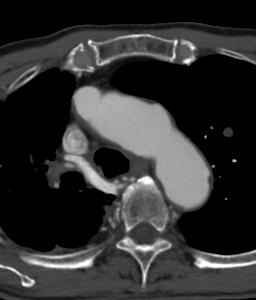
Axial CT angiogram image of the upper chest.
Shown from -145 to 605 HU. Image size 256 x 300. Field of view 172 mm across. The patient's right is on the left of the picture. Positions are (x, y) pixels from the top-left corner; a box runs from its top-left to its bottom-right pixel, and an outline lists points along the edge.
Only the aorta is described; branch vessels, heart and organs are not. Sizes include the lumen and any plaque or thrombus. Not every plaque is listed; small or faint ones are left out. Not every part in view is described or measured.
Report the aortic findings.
Aortic arch: outline (89, 86) (138, 100) (151, 100) (164, 110) (173, 121) (176, 130) (183, 137) (191, 140) (206, 160) (212, 180) (212, 193) (202, 207) (195, 210) (176, 207) (158, 182) (150, 157) (138, 155) (116, 142) (99, 137) (75, 115) (73, 102)
- finding: mildly dilated
- size: seen along its length, about 36 mm in width
- non-calcified wall material: (88, 125); (102, 91); (209, 195)